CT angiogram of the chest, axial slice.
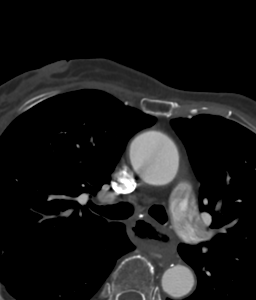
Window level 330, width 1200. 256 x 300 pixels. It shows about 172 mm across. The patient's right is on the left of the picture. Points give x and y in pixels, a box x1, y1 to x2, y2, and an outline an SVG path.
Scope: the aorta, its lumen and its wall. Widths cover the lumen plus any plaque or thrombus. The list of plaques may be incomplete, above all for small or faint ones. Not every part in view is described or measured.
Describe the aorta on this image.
Ascending aorta: x1=130 y1=131 x2=178 y2=184
- finding: no aneurysm, dissection or stenosis
- size: diameter about 34 mm
Descending aorta: x1=162 y1=265 x2=193 y2=296
- finding: no aneurysm, dissection or stenosis
- size: partly outside the picture